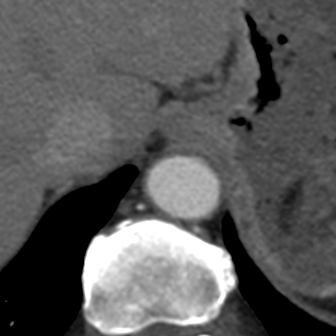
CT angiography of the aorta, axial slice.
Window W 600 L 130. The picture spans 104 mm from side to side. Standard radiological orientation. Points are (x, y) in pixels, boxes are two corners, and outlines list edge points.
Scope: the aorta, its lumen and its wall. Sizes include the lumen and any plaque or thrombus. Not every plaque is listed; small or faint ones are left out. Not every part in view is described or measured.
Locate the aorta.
(150, 159)-(216, 216).
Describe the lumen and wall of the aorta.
Contrast-filled lumen: about 240 HU.
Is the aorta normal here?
Not aneurysmal, dissected or narrowed.
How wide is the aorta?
Measuring 22 by 18 mm.